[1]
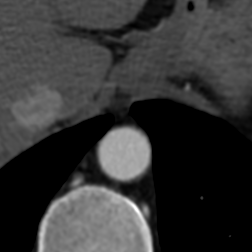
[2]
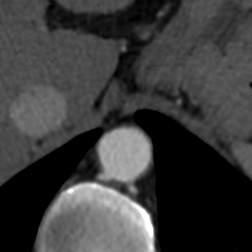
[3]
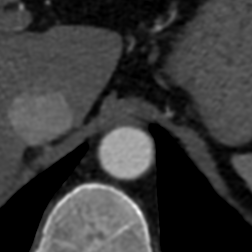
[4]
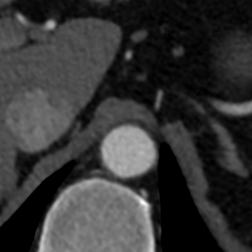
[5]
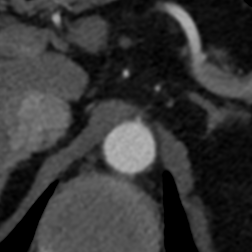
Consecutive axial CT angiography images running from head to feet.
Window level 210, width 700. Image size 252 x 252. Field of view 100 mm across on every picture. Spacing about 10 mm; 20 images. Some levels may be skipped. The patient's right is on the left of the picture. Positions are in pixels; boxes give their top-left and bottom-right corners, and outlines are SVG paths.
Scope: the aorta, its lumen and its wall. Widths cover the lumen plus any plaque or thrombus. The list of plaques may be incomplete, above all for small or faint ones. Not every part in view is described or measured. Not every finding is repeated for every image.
Image 3. Aorta x1=101 y1=128 x2=150 y2=177: not aneurysmal, dissected or narrowed, about 20 mm across.
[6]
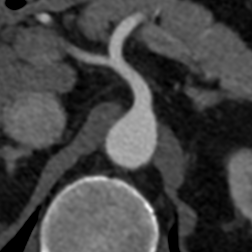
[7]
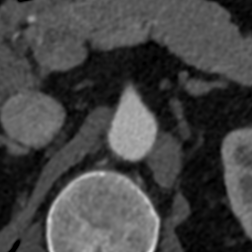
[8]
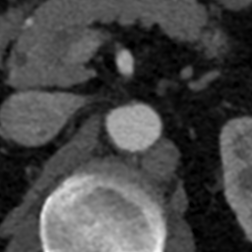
Image 6. Aorta x1=106 y1=106 x2=155 y2=166: no aneurysm, dissection or stenosis, about 18 mm wide, cut at a slant.
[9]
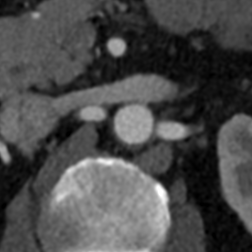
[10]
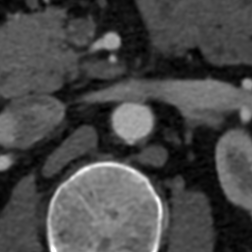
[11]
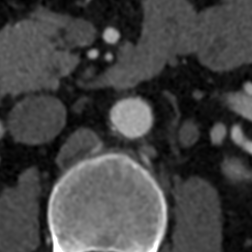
Image 9. Aorta x1=116 y1=106 x2=152 y2=142: not aneurysmal, dissected or narrowed, measuring 15 by 15 mm.
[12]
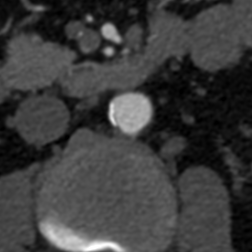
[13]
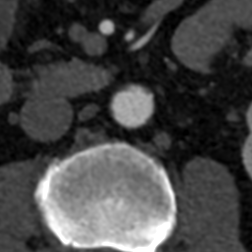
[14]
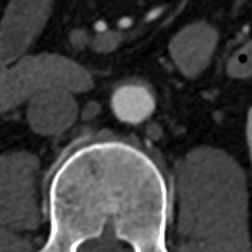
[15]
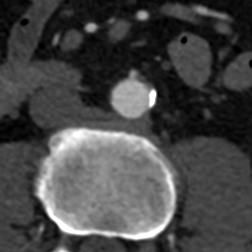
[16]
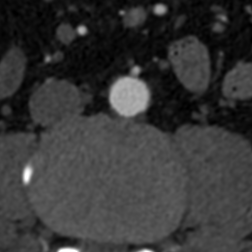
Image 12. Abdominal aorta x1=109 y1=94 x2=150 y2=132: single lumen, without aneurysm or stenosis, about 16 mm across. Calcified plaque: (x=112, y=111), on the right side.
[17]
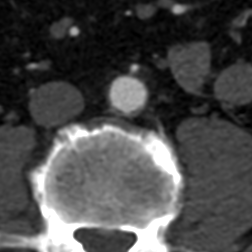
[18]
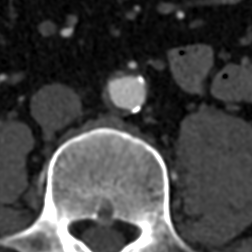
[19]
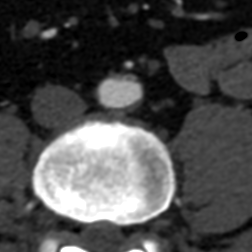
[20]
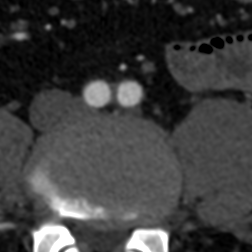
Image 17. Abdominal aorta x1=111 y1=77 x2=144 y2=110: not aneurysmal, dissected or narrowed, diameter about 14 mm.
IMPRESSION
No aneurysm, dissection or stenosis on these images. Atherosclerosis, with calcified and non-calcified wall material.